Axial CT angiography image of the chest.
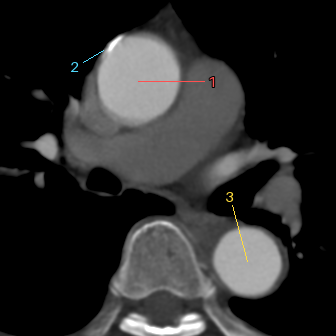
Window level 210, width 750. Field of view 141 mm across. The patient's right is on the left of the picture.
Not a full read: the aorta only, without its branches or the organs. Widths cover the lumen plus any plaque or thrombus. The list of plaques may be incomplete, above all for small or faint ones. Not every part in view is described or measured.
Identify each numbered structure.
1. Patent lumen of the ascending aorta.
2. Calcified plaque in the ascending aorta.
3. Patent lumen of the descending aorta.
Borderline calibre of the ascending aorta. Aortic wall calcification.